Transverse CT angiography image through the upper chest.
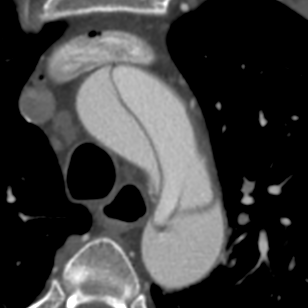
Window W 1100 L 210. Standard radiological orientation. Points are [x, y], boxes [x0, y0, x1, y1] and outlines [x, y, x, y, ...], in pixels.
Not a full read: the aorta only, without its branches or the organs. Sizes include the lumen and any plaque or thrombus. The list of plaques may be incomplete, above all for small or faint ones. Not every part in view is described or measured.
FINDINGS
Aortic arch outline [108, 65, 137, 67, 163, 83, 183, 105, 197, 151, 205, 157, 222, 215, 222, 244, 220, 257, 209, 270, 187, 285, 161, 285, 143, 261, 143, 233, 154, 214, 148, 174, 99, 141, 79, 117, 81, 86]: dissection. True lumen: outline [117, 65, 137, 67, 155, 77, 185, 109, 195, 135, 197, 151, 205, 157, 213, 197, 183, 222, 159, 222, 153, 218, 158, 195, 150, 191, 150, 184, 166, 176, 166, 160, 162, 152, 164, 144, 141, 115, 119, 96, 115, 83, 109, 82, 108, 76]. False lumen: outline [102, 67, 106, 67, 108, 82, 120, 103, 139, 124, 144, 121, 157, 136, 165, 160, 164, 177, 151, 180, 143, 169, 99, 141, 79, 117, 79, 90, 85, 80]; outline [209, 202, 217, 202, 222, 215, 219, 256, 209, 270, 195, 281, 181, 287, 161, 285, 143, 261, 141, 243, 147, 221, 150, 218, 157, 221, 159, 225, 156, 228, 163, 231, 166, 223, 183, 223, 206, 209].
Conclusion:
Dissection of the aortic arch.